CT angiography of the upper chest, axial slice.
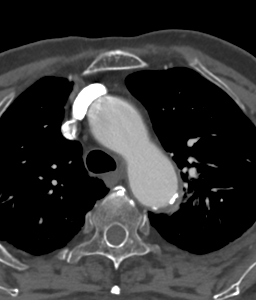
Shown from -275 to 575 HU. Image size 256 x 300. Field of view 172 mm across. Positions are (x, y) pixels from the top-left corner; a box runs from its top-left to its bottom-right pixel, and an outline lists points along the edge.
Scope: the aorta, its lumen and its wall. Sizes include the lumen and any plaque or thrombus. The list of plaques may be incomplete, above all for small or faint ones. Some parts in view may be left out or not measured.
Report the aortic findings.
Aortic arch: outline (103, 96) (118, 99) (134, 110) (148, 142) (171, 165) (181, 188) (180, 199) (173, 208) (153, 210) (143, 203) (132, 190) (127, 158) (96, 136) (88, 111) (91, 104)
- finding: not aneurysmal, dissected or narrowed
- size: cut lengthwise, about 30 mm wide
- lumen: near 320 HU
- non-calcified plaque or thrombus: (162, 208); (179, 191)
- wall calcification: (154, 207); (175, 196)